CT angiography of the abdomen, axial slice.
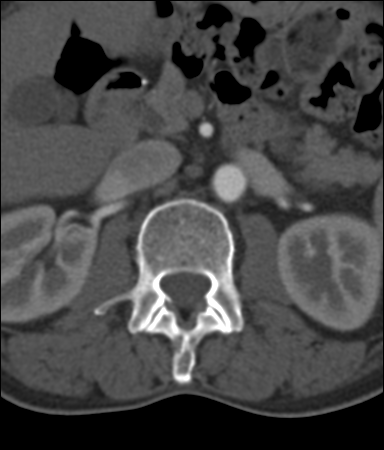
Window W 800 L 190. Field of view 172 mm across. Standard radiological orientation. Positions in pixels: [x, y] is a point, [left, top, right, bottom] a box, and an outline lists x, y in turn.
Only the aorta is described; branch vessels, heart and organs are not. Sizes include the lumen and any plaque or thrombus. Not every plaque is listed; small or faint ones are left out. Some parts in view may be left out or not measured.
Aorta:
Abdominal aorta [213, 165, 245, 200]: not aneurysmal, dissected or narrowed, about 16 mm across.
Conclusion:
No aneurysm, dissection or stenosis here.